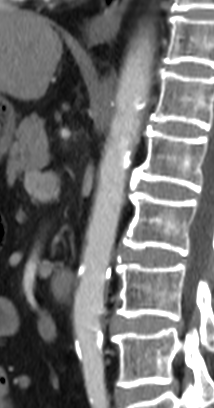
Sagittal CT angiogram reformat of the abdominal aorta.
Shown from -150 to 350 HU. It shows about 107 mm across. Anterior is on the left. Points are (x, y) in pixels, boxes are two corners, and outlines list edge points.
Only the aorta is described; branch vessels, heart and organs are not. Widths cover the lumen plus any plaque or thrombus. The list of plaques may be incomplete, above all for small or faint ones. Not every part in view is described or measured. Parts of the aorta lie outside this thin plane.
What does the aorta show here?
Aorta from the diaphragm to the abdominal part: (73, 26)-(166, 355)
- finding: single lumen, without aneurysm or stenosis
- size: only partly in this plane
- patent lumen: outline (139, 53) (139, 64) (146, 65) (142, 72) (146, 92) (139, 102) (135, 133) (130, 134) (129, 156) (123, 165) (121, 200) (102, 288) (103, 312) (96, 317) (99, 351) (83, 353) (76, 330) (76, 299) (102, 183) (101, 168) (118, 115) (116, 98) (126, 80) (127, 63)
- non-calcified plaque or thrombus: (93, 201); (139, 132); (142, 38)
- wall calcification: (78, 350); (81, 270); (100, 336); (108, 273); (126, 163); (140, 106)